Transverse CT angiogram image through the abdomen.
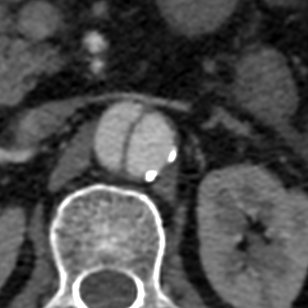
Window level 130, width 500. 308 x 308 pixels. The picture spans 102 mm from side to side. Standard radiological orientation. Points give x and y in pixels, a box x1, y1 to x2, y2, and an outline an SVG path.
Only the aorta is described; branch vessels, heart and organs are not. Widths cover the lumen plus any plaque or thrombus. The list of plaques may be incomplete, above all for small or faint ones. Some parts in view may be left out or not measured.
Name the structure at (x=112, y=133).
False lumen of the abdominal aorta.
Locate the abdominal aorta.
Outline M120 103L139 105L149 113L160 115L174 133L178 144L176 158L153 179L121 175L98 156L96 135L104 115Z.
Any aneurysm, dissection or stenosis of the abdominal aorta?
Dissection.
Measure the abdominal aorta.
28 x 24 mm.
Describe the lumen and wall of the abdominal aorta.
True lumen: outline M153 113L160 115L172 131V148L162 158L165 163L160 168L147 165L131 175L126 168V158L132 134L142 116Z, along the left wall. False lumen: outline M120 103L139 105L140 109L139 116L127 128L119 166L111 169L98 156L96 135L104 115Z, on the right anterior side, about 200 HU. Non-calcified wall material: (x=122, y=171), on the right posterior side, about 50 HU. Calcified plaque: (x=151, y=175), on the left posterior side; (x=172, y=156), on the left side.